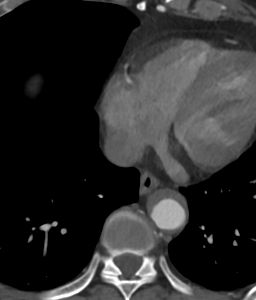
CT angiogram of the chest, axial slice.
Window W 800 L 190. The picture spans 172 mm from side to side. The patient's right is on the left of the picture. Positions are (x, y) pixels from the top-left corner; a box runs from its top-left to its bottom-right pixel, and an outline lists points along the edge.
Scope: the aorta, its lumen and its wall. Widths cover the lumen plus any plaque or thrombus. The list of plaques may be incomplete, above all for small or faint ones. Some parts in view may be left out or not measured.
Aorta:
Descending thoracic aorta outline (155, 189) (172, 189) (183, 197) (185, 204) (185, 223) (180, 229) (166, 231) (160, 228) (149, 215) (149, 195): non-enhancing wall thickening beside the lumen, 31 x 25 mm. Contrast-filled lumen: outline (169, 198) (176, 201) (181, 206) (185, 217) (182, 224) (175, 228) (160, 228) (151, 217) (151, 213) (155, 205) (161, 200), on the posterior side, 60% of the cross-section. Wall thickening: outline (155, 189) (172, 189) (176, 191) (183, 197) (185, 208) (184, 209) (176, 200) (169, 197) (161, 199) (155, 204) (149, 214) (149, 195), along the anterior wall.
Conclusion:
Non-enhancing wall thickening of the descending thoracic aorta.